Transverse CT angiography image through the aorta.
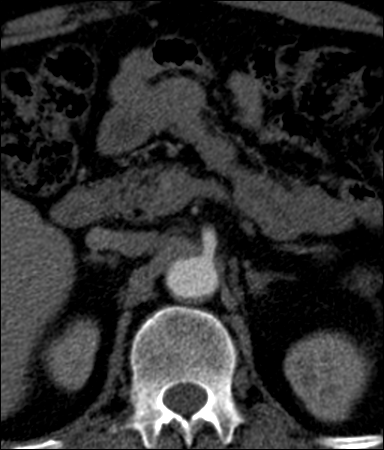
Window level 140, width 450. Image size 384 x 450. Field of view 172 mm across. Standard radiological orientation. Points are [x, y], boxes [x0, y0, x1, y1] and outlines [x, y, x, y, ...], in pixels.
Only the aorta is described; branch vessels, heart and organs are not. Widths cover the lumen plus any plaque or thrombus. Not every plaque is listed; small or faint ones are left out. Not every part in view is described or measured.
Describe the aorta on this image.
[{"segment": "aorta", "location": "outline [200, 255, 207, 255, 215, 270, 216, 283, 212, 293, 202, 300, 182, 299, 168, 284, 168, 276, 177, 261]", "finding": "not aneurysmal, dissected or narrowed", "size": "diameter about 21 mm"}]